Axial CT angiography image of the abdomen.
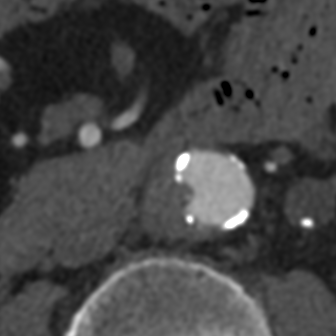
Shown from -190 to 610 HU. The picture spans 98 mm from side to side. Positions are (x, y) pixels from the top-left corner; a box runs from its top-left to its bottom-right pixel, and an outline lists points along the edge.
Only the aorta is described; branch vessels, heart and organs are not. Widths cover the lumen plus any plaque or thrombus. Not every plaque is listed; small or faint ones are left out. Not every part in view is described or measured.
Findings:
Abdominal aorta outline (187, 153) (236, 157) (243, 164) (250, 183) (250, 216) (245, 221) (231, 228) (214, 228) (199, 237) (167, 237) (145, 227) (143, 199) (152, 176) (166, 162): dissection, 34 x 25 mm. True lumen: outline (191, 153) (232, 157) (233, 162) (239, 161) (239, 168) (250, 183) (246, 208) (221, 225) (202, 224) (197, 216) (187, 214) (196, 192) (188, 182) (182, 182) (181, 173) (189, 165), on the left anterior side. Non-calcified plaque or thrombus: (163, 210), on the right side; (206, 228), on the posterior side. Calcified plaque: (183, 160), on the right anterior side; (189, 219), along the posterior wall; (231, 223), on the left posterior side.
Conclusion:
Dissection of the abdominal aorta. Calcified plaque.